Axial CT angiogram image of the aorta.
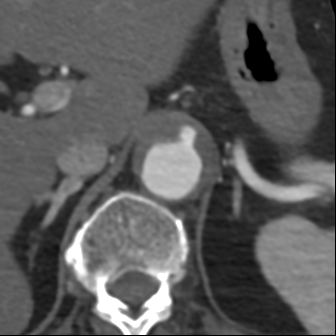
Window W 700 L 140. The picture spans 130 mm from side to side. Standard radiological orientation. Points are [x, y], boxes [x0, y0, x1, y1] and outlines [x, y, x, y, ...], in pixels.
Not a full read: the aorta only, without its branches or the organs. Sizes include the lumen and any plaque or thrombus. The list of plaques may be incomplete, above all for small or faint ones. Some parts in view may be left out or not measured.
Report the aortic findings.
Aorta [132, 120, 211, 199]: non-enhancing wall thickening beside the lumen, 31 x 30 mm. Patent lumen: outline [183, 127, 191, 127, 195, 131, 192, 147, 200, 160, 199, 174, 185, 195, 164, 197, 146, 186, 143, 180, 144, 161, 153, 146, 179, 141], taking 60% of the vessel's area, near 290 HU. Wall thickening: outline [164, 120, 184, 123, 179, 139, 153, 145, 143, 161, 142, 173, 136, 173, 132, 165, 136, 141, 148, 127], on the right anterior side; outline [197, 133, 207, 143, 211, 167, 204, 183, 194, 191, 192, 189, 201, 169, 200, 157, 193, 147], along the left wall.